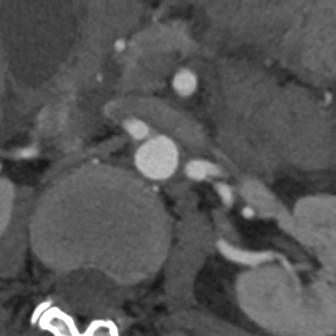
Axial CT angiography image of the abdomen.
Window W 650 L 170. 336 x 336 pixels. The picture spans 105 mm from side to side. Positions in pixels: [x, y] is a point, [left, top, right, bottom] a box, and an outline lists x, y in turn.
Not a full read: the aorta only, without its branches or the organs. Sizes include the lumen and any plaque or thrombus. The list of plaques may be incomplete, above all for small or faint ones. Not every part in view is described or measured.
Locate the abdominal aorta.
[135, 137, 177, 177].
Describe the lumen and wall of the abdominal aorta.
Patent lumen: about 300 HU.
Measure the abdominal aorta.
14 x 12 mm.
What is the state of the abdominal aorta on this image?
Not aneurysmal, dissected or narrowed.